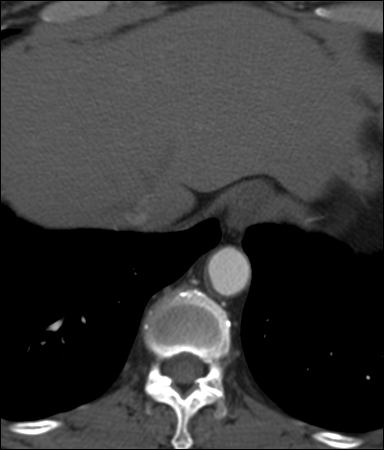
CT angiogram of the aorta, axial slice.
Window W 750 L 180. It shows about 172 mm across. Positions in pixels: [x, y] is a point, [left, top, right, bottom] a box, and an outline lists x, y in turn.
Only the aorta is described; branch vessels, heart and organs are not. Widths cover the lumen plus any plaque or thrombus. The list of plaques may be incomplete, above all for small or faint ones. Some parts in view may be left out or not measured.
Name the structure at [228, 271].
Patent lumen of the aorta.
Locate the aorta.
[209, 249, 248, 293].
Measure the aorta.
Measuring 20 by 18 mm.
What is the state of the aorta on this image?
No aneurysm, dissection or stenosis.
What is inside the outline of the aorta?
Patent lumen: about 280 HU.